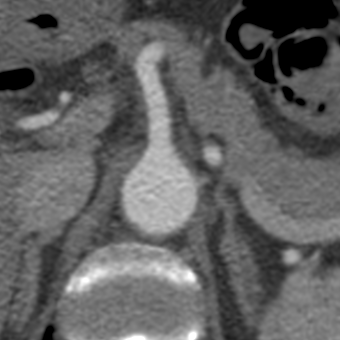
Axial CT angiogram image of the aorta.
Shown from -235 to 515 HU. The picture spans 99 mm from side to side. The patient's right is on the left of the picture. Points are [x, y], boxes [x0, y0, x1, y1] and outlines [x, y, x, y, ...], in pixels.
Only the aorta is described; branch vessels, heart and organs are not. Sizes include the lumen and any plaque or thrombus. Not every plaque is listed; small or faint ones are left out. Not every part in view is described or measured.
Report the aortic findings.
Aorta outline [146, 155, 175, 155, 197, 184, 197, 199, 190, 216, 169, 232, 145, 232, 126, 216, 124, 181]: not aneurysmal, dissected or narrowed, diameter about 22 mm.